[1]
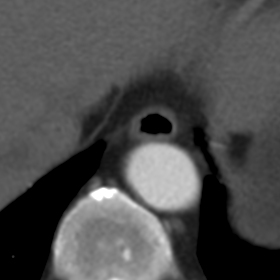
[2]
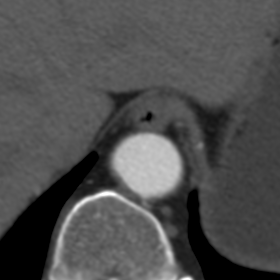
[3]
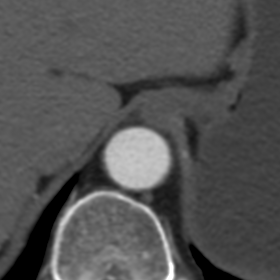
CT angiography of the aorta, axial stack going downward.
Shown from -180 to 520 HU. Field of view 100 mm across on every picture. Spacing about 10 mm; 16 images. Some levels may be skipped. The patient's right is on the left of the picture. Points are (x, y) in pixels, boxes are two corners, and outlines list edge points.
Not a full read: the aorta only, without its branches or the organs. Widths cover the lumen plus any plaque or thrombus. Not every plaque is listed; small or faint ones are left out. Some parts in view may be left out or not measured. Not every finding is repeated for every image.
Image 1. Aorta (127, 143)-(197, 209): no aneurysm, dissection or stenosis, about 22 mm wide, cut at a slant.
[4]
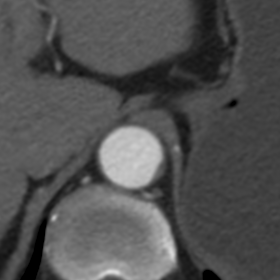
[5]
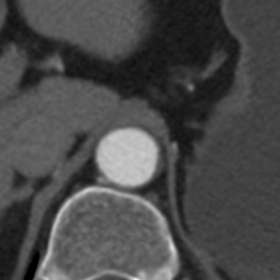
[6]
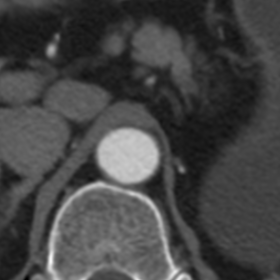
Image 6. Aorta (97, 128)-(158, 183): single lumen, without aneurysm or stenosis, diameter about 21 mm.
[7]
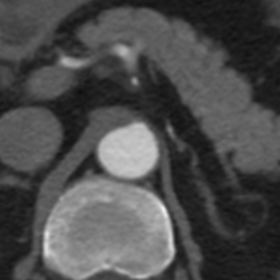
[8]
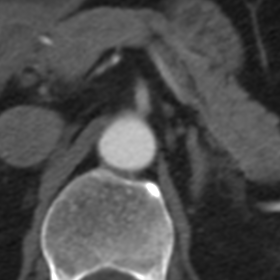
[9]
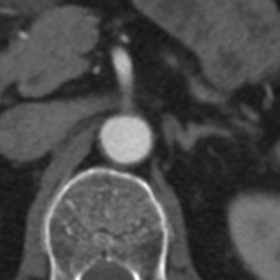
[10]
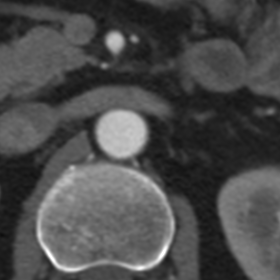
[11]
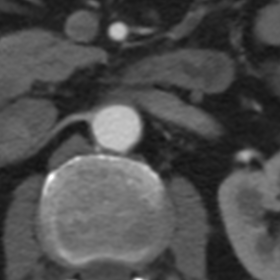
Image 11. Abdominal aorta (93, 105)-(139, 151): single lumen, without aneurysm or stenosis, diameter about 17 mm.
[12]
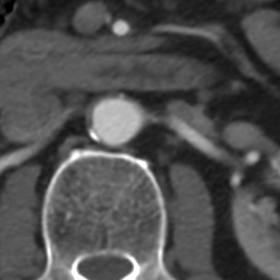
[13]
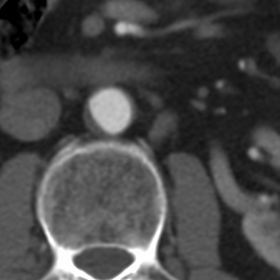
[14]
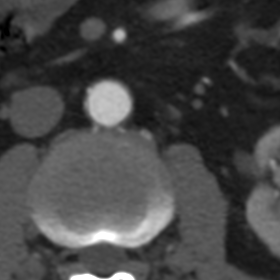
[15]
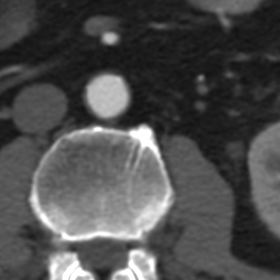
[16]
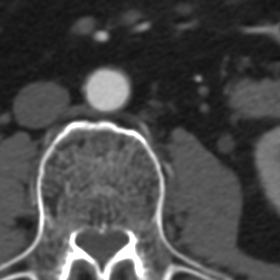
Image 16. Abdominal aorta (87, 70)-(128, 110): not aneurysmal, dissected or narrowed, diameter about 15 mm.
IMPRESSION
No aneurysm, dissection or stenosis on these images. Atherosclerosis, with aortic wall calcification.